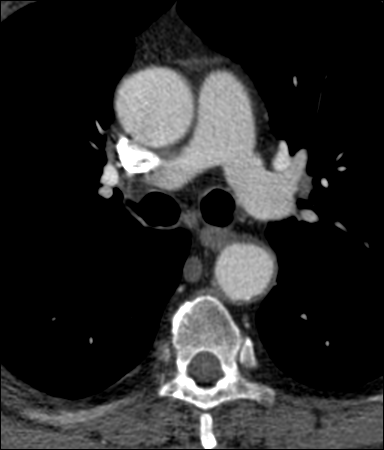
Axial CT angiogram image of the chest.
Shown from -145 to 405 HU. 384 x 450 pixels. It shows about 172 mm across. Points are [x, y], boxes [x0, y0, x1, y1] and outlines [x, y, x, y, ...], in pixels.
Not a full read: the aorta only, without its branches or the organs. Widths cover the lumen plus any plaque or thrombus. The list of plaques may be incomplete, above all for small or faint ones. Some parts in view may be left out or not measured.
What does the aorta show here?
Ascending aorta [117, 68, 192, 146]: slightly wide (borderline), with no dissection or stenosis, about 35 mm across.
Descending aorta [216, 240, 275, 302]: no aneurysm, dissection or stenosis, about 28 mm across. Patent lumen: about 240 HU.